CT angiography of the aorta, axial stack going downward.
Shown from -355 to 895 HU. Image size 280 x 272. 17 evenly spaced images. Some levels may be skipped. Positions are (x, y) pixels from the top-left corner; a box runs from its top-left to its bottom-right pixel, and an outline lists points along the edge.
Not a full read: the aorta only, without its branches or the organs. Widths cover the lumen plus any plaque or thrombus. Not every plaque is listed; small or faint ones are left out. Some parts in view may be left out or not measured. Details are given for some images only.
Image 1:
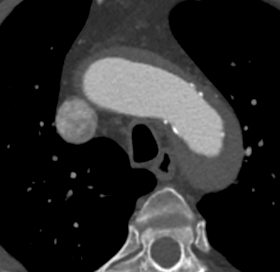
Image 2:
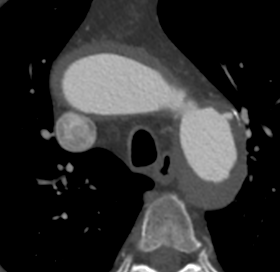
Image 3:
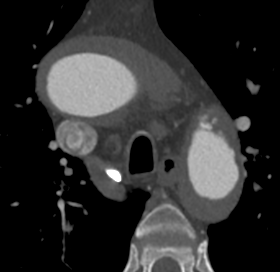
Image 3. Ascending aorta (37, 37)-(180, 124): dissection, with two lumens. True lumen: (88, 84), on the right posterior side. False lumen: (154, 76), nearly circumferential, about 50 HU. Descending aorta (178, 106)-(244, 221): dissection, with two lumens. True lumen: (212, 167). False lumen: (207, 208); (239, 158).
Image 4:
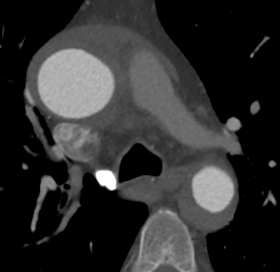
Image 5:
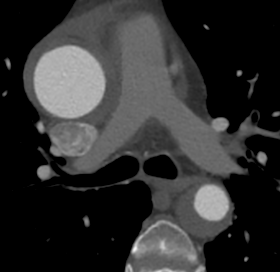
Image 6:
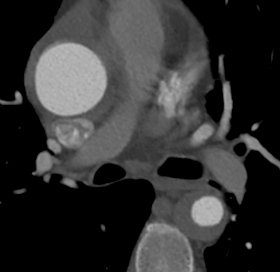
Image 5. Descending aorta (178, 184)-(231, 236): dissected, with a true and a false lumen. True lumen: (211, 202), on the left anterior side. False lumen: (195, 222), on the right posterior side, about 50 HU.
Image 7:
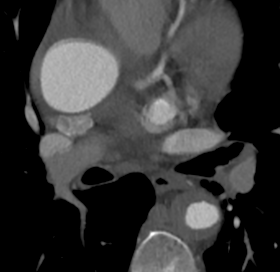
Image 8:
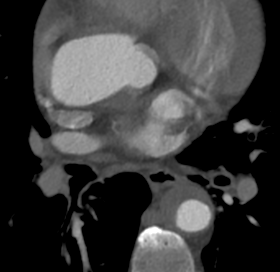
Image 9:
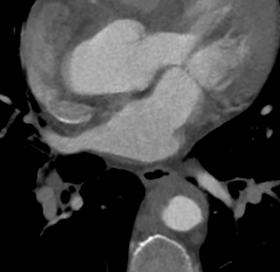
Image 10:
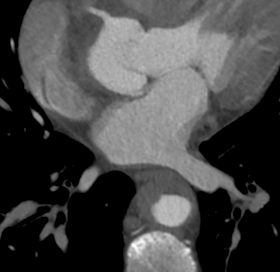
Image 7. Descending aorta (173, 193)-(218, 236): dissection. True lumen: (200, 215), on the left side. False lumen: (180, 210), on the right side, about 60 HU.
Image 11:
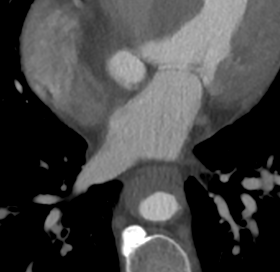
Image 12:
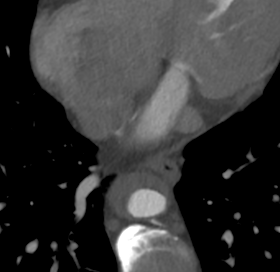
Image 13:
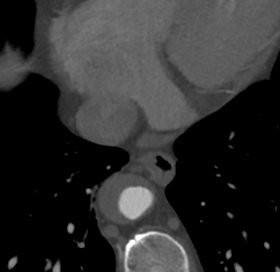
Image 12. Descending aorta (110, 173)-(165, 216): dissected, with a true and a false lumen. True lumen: (145, 203), along the left posterior wall. False lumen: (124, 189), on the right anterior side, near 50 HU.
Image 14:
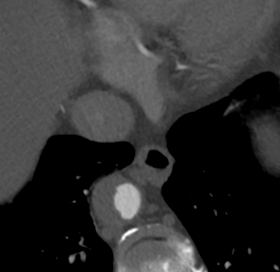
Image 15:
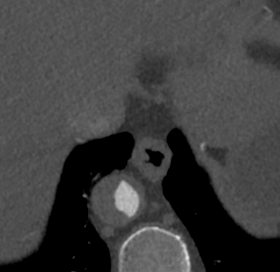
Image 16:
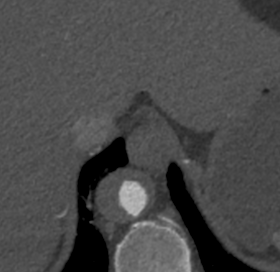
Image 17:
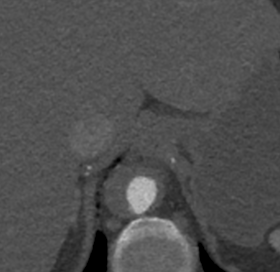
Image 15. Aorta (94, 179)-(139, 218): dissection, with two lumens. True lumen: (126, 199), along the left wall. False lumen: (104, 200), on the right side, about 50 HU.
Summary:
Dissection of the ascending aorta, aortic arch and descending aorta, seen from images 1 to 17, widest on image 3. Stanford type A dissection, since it involves the ascending aorta. Aortic wall calcification.